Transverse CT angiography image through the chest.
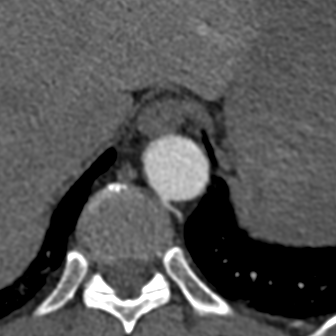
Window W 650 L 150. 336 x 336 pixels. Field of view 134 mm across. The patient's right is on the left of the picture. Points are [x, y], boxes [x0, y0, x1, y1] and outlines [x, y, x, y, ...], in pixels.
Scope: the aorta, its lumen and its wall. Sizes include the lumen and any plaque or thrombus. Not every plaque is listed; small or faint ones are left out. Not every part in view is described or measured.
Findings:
Descending thoracic aorta [146, 137, 207, 199]: not aneurysmal, dissected or narrowed, 27 x 24 mm. Lumen: near 310 HU.
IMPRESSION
No aneurysm, dissection or stenosis here.